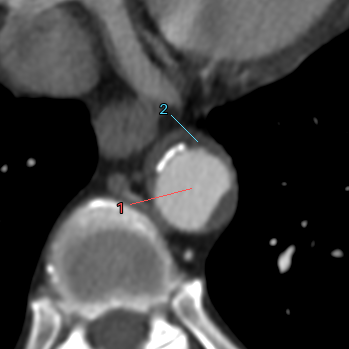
CT angiogram of the chest, axial slice.
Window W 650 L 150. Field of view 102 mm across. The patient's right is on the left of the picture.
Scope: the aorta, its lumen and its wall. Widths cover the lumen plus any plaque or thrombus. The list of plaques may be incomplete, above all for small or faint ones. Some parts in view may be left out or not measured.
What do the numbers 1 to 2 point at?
1. Patent lumen of the descending aorta.
2. Non-calcified plaque or thrombus in the descending aorta.
No aneurysm, dissection or stenosis here. Atherosclerosis, with calcified and non-calcified wall material.